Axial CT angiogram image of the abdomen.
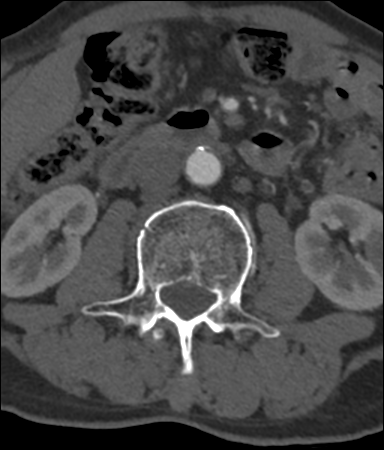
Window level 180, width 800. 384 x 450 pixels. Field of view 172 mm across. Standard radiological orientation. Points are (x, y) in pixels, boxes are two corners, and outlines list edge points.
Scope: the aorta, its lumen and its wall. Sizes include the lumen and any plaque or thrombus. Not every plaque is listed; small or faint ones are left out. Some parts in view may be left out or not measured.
Aorta:
Abdominal aorta outline (199, 146) (211, 146) (221, 156) (222, 169) (212, 182) (195, 182) (188, 173) (188, 160): no aneurysm, dissection or stenosis, 17 x 16 mm. Contrast-filled lumen: (203, 167), near 300 HU. Non-calcified wall material: (215, 153), on the left anterior side, about 50 HU. Wall calcification: (201, 148), along the anterior wall.
Impression:
No aneurysm, dissection or stenosis here. Atherosclerosis, with calcified and non-calcified wall material.